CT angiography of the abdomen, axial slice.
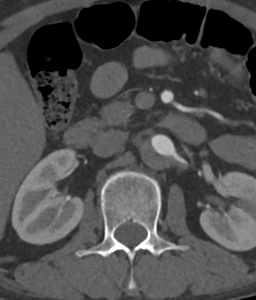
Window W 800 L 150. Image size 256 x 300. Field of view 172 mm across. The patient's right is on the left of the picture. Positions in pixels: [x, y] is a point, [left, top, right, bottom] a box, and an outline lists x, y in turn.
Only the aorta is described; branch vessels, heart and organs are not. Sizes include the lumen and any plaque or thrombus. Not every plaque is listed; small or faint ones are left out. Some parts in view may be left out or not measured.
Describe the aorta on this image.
Abdominal aorta outline [157, 135, 166, 137, 172, 143, 176, 159, 170, 167, 153, 166, 148, 164, 143, 158, 142, 147, 144, 142, 148, 138]: dissected, with a true and a false lumen, about 23 mm across. True lumen: outline [157, 135, 166, 137, 172, 143, 176, 154, 175, 158, 171, 154, 162, 154, 155, 149, 152, 144, 152, 138], on the left anterior side, about 320 HU. False lumen: outline [150, 137, 151, 144, 158, 153, 173, 156, 174, 160, 170, 167, 153, 166, 144, 160, 142, 147], along the right posterior wall, near 50 HU.